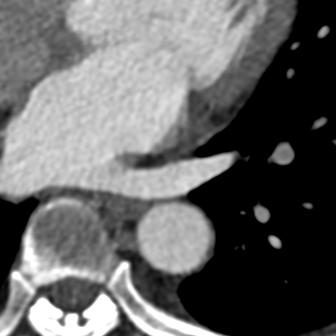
CT angiography of the chest, axial slice.
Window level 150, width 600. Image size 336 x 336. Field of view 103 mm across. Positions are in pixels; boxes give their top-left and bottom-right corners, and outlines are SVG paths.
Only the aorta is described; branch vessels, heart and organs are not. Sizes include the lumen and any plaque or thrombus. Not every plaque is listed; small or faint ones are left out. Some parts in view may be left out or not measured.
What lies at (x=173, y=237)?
Contrast-filled lumen of the descending thoracic aorta.
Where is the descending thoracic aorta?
x1=139 y1=205 x2=208 y2=271.
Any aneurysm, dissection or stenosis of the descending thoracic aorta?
Normal.
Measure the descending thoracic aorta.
22 x 21 mm.
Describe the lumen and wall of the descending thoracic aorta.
Contrast-filled lumen: near 270 HU.